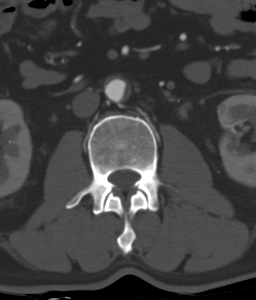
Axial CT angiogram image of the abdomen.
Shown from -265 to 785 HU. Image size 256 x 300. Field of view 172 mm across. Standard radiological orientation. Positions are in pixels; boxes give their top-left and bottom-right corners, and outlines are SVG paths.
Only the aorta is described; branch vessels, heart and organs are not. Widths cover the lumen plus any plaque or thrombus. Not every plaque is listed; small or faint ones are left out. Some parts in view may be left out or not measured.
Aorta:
Abdominal aorta x1=105 y1=74 x2=129 y2=101: not aneurysmal, dissected or narrowed, measuring 20 by 17 mm. Contrast-filled lumen: outline M115 79L125 83L122 96L118 101L111 99L105 92L106 86Z, about 420 HU. Non-calcified plaque or thrombus: (x=120, y=77), on the left anterior side, near 30 HU.
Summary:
No aneurysm, dissection or stenosis here. Atherosclerosis, with non-calcified plaque or thrombus.